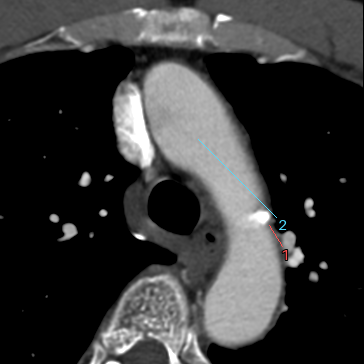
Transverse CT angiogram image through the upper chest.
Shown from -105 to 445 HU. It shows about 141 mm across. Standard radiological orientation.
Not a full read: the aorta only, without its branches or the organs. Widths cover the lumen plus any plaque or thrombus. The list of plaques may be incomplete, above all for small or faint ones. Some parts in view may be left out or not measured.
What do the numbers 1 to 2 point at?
1. Calcified plaque in the aortic arch.
2. Contrast-filled lumen of the aortic arch.
No aneurysm, dissection or stenosis here. Atherosclerosis, with aortic wall calcification.